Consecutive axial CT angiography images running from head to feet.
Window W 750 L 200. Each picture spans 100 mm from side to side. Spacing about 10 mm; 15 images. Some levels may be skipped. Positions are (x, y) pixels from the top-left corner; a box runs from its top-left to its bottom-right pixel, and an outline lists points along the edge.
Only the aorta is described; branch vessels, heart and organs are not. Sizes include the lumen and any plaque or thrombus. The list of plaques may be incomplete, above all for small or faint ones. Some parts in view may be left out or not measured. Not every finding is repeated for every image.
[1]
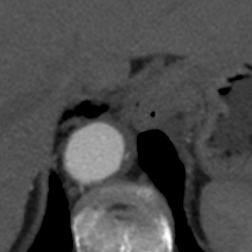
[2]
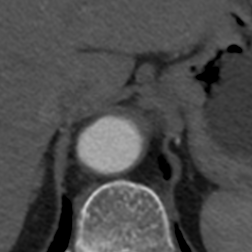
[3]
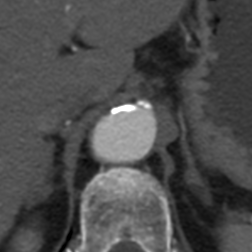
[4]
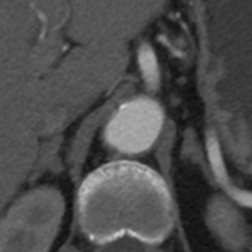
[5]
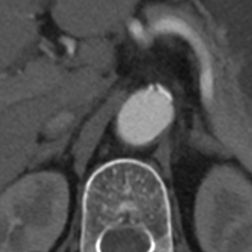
Image 2. Aorta (78, 115)-(146, 176): not aneurysmal, dissected or narrowed, about 27 mm across. Non-calcified wall material: (88, 170), on the right posterior side; (143, 152), on the left side.
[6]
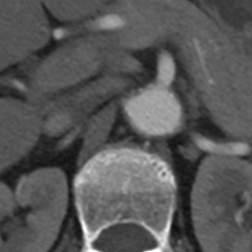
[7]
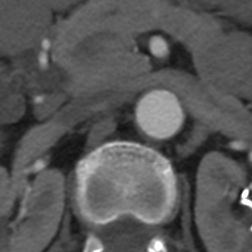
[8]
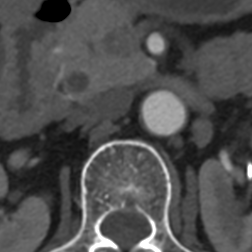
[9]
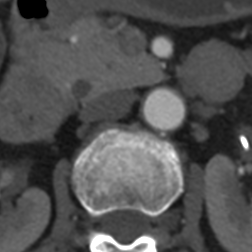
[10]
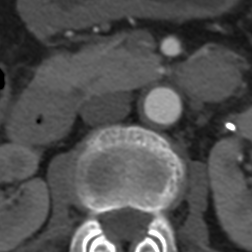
Image 8. Abdominal aorta (139, 90)-(185, 134): no aneurysm, dissection or stenosis, measuring 19 by 18 mm. Non-calcified wall material: (142, 125), on the right posterior side.
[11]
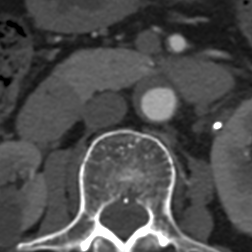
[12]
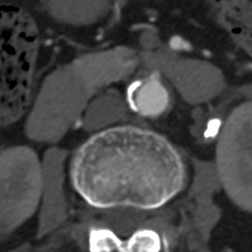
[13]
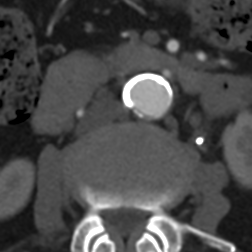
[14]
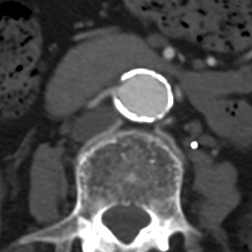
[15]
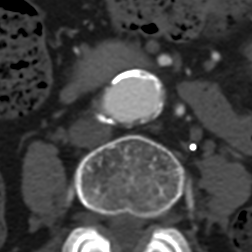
Image 15. Abdominal aorta (93, 69)-(163, 126): not aneurysmal, dissected or narrowed, short axis about 22 mm (oblique cut). Lumen: (130, 101). Non-calcified wall material: (97, 107), on the right side; (119, 123), on the posterior side. Wall calcification: (109, 121), along the right posterior wall; (127, 74), along the anterior wall.
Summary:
No aneurysm, dissection or stenosis on these images. Atherosclerosis, with calcified and non-calcified wall material.